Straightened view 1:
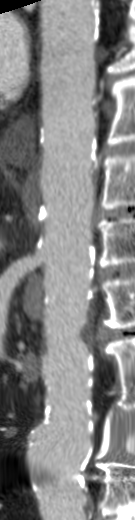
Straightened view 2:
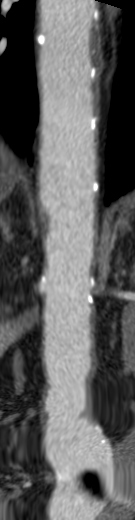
Straightened (curved planar) CT angiography reformats of the aorta in two planes at right angles.
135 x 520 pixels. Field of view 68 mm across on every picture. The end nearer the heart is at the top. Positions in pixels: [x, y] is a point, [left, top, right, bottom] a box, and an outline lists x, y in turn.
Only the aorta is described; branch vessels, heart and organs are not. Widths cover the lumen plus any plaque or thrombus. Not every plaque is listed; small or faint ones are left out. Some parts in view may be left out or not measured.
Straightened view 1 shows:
Aorta from the descending thoracic part to the abdominal part [35, 0, 99, 386]: single lumen, without aneurysm or stenosis, up to about 29 mm wide on this picture. Non-calcified plaque or thrombus: [39, 160]; [85, 334]; [95, 177]. Wall calcification: [42, 213]; [90, 294]; [90, 364]; [92, 253]; [94, 145]; [96, 34].
Abdominal aorta [27, 372, 93, 519]: aneurysm, greatest width here about 30 mm. Non-calcified plaque or thrombus: [87, 508]. Wall calcification: [31, 444]; [35, 488]; [47, 410]; [81, 480]; [89, 404]; [90, 382].
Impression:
Aneurysm of the abdominal aorta. Calcified plaque and non-calcified plaque or thrombus.